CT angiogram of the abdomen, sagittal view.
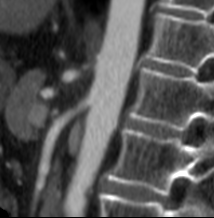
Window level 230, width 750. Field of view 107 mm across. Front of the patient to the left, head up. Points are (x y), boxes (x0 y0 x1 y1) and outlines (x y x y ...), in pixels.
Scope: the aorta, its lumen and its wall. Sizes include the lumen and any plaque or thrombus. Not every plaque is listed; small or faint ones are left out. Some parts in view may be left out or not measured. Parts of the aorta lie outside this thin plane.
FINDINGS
Aorta from the descending thoracic part to the abdominal part outline (111 0 144 0 136 51 116 126 109 135 90 183 89 201 82 208 81 216 67 216 66 200 78 167 90 109 89 95 105 39): not aneurysmal, dissected or narrowed, up to about 18 mm wide on this picture. Non-calcified wall material: (87 195), about 100 HU.
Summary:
No aneurysm, dissection or stenosis here. Atherosclerosis, with non-calcified plaque or thrombus.